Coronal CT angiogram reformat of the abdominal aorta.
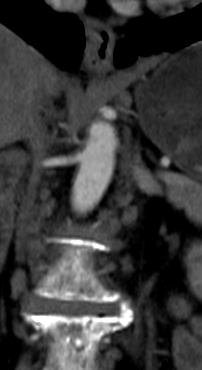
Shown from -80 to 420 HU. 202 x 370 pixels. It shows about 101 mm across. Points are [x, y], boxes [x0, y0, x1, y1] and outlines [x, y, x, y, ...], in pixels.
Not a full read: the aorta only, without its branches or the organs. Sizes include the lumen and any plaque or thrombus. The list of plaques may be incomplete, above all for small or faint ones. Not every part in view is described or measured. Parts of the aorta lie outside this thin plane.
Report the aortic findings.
Abdominal aorta [69, 123, 117, 214]: no aneurysm, dissection or stenosis, greatest width here about 17 mm.